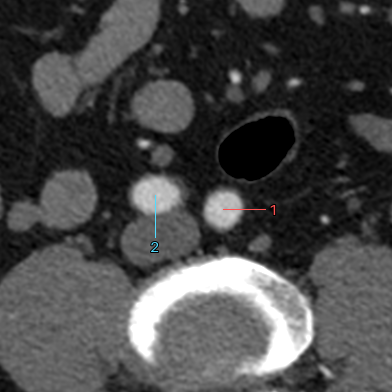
CT angiography of the lower abdomen, axial slice.
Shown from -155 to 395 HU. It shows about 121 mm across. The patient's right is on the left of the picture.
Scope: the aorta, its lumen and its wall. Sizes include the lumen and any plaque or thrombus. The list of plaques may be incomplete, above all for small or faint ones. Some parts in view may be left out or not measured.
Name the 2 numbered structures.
1. Patent lumen of the left iliac artery.
2. Patent lumen of the right iliac artery.
No aneurysm, dissection or stenosis here.